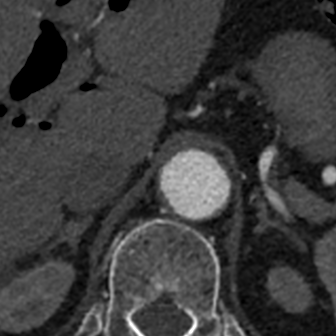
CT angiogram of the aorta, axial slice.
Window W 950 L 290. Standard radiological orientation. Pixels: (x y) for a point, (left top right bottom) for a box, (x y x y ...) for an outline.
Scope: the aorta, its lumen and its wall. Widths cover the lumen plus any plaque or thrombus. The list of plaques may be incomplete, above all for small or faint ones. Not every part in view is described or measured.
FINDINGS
Aorta (157 148 230 221): no dissection or stenosis seen.
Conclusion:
No dissection or stenosis here.